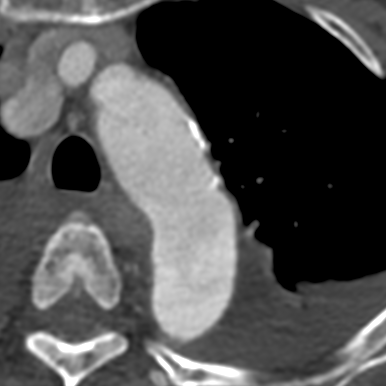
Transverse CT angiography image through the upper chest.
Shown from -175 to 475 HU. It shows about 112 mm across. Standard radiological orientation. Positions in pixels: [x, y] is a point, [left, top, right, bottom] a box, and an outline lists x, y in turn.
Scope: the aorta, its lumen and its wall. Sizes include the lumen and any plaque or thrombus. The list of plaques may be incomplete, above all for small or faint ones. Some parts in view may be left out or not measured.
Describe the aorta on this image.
Aortic arch outline [113, 64, 125, 64, 136, 75, 157, 82, 197, 124, 208, 142, 208, 163, 220, 177, 220, 191, 233, 206, 236, 274, 231, 297, 222, 315, 194, 339, 173, 339, 154, 313, 152, 223, 119, 184, 96, 131, 99, 106, 92, 99, 92, 85, 96, 76]: not aneurysmal, dissected or narrowed, seen along its length, about 28 mm in width. Wall calcification: [193, 127]; [215, 180].